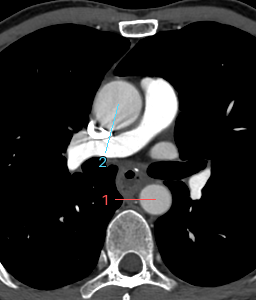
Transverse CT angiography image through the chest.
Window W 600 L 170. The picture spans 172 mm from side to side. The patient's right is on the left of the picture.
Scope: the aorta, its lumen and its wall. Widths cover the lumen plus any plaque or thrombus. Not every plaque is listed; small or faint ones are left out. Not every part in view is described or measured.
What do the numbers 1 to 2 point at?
1. Contrast-filled lumen of the descending aorta.
2. Contrast-filled lumen of the ascending aorta.
No aneurysm, dissection or stenosis here.